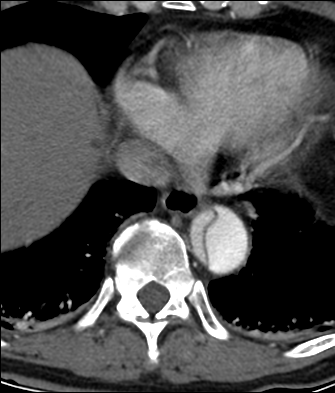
CT angiogram of the chest, axial slice.
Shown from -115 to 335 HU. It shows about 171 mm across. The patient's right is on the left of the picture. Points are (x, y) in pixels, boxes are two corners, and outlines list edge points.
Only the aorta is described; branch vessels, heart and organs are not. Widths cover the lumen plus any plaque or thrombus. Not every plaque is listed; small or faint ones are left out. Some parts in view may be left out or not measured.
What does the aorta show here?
Descending aorta outline (216, 207) (227, 208) (232, 212) (239, 219) (247, 238) (247, 250) (244, 258) (227, 271) (211, 270) (194, 251) (191, 236) (194, 220) (203, 212) (210, 212): dissection, with two lumens, short axis about 28 mm (oblique cut). True lumen: (201, 221), along the right wall. False lumen: outline (218, 207) (227, 208) (239, 219) (245, 230) (243, 235) (247, 238) (247, 250) (244, 258) (227, 271) (211, 270) (208, 263) (206, 236) (210, 228) (217, 222), along the left wall, near 270 HU.